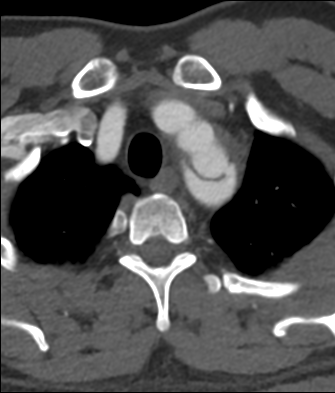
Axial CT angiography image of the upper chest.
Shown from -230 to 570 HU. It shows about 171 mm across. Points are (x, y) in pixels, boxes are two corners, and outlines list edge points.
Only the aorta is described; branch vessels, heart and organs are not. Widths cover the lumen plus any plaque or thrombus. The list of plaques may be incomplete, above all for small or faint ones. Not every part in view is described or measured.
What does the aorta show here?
Aortic arch outline (188, 115) (193, 115) (198, 121) (205, 122) (211, 127) (215, 143) (233, 166) (235, 183) (232, 192) (218, 203) (203, 202) (195, 197) (187, 185) (185, 168) (193, 158) (178, 144) (176, 128): partly dissected, seen along its length, about 24 mm in width. True lumen: (201, 144). False lumen: outline (186, 168) (202, 181) (212, 182) (220, 181) (233, 169) (235, 183) (231, 194) (218, 203) (203, 202) (195, 197) (187, 185), about 340 HU.